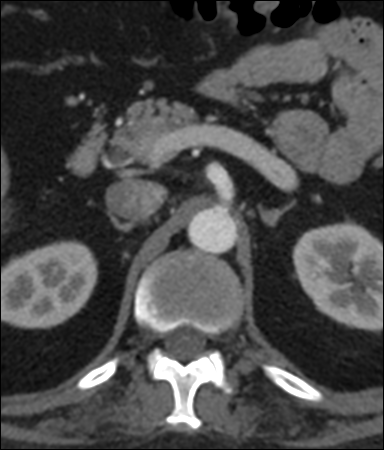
Axial CT angiography image of the aorta.
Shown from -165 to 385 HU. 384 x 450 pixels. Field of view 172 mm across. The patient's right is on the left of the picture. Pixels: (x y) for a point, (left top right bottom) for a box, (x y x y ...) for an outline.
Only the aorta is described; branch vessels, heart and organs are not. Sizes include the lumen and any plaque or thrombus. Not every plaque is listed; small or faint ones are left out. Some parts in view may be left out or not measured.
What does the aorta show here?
Aorta outline (215 207 224 209 234 223 233 243 219 251 201 248 192 240 189 233 194 217 199 212): unremarkable, 21 x 20 mm. Lumen: near 240 HU.